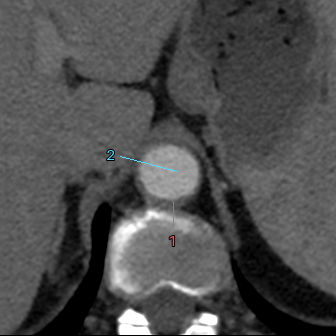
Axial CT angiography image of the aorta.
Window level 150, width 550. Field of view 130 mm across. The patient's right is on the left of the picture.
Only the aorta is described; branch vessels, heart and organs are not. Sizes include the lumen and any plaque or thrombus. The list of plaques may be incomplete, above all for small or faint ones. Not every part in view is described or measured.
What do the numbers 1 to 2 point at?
1. Non-calcified wall material in the aorta.
2. Patent lumen of the aorta.
No aneurysm, dissection or stenosis here. Atherosclerosis, with non-calcified plaque or thrombus.